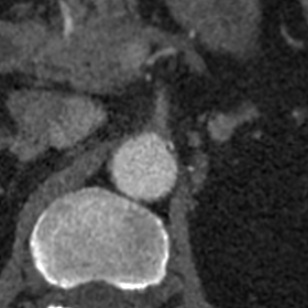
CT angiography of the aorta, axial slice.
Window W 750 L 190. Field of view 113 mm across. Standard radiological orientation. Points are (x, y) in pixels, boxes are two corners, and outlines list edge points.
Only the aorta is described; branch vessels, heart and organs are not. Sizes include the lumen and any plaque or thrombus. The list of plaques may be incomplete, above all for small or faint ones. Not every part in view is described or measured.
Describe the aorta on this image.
Aorta: (113, 135)-(176, 198)
- finding: not aneurysmal, dissected or narrowed
- size: diameter about 23 mm
- lumen: near 310 HU